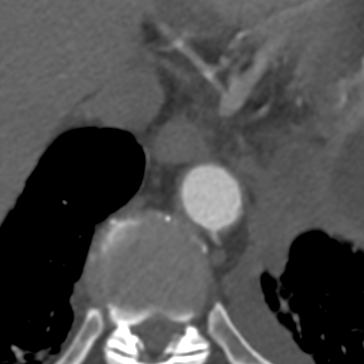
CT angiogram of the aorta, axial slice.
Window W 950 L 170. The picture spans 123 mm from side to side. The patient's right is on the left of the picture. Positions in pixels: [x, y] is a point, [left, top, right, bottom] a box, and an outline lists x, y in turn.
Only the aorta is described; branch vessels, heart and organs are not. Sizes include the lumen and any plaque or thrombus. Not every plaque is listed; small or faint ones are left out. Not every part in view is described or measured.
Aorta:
Aorta outline [206, 162, 226, 168, 242, 188, 242, 212, 224, 230, 209, 230, 197, 224, 180, 201, 185, 173]: single lumen, without aneurysm or stenosis, measuring 24 by 21 mm.
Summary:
No aneurysm, dissection or stenosis here.